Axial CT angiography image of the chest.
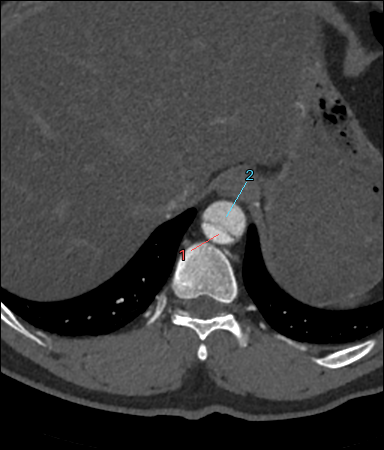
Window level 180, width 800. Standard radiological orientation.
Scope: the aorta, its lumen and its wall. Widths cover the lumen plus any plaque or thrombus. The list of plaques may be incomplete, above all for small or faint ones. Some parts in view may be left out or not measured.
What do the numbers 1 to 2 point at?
1. True lumen of the descending thoracic aorta.
2. False lumen of the descending thoracic aorta.
Dissection of the descending thoracic aorta.